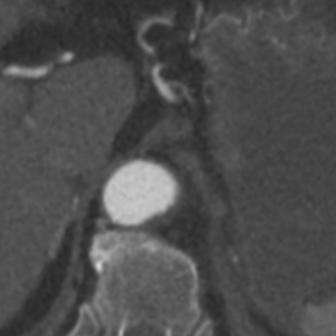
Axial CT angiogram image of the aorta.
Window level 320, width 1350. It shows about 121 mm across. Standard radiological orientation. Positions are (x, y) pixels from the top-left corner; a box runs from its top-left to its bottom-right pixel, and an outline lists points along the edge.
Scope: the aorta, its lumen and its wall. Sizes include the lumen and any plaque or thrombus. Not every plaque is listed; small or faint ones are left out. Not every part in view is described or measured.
Findings:
Aorta (104, 159)-(177, 225): no aneurysm, dissection or stenosis, measuring 28 by 22 mm. Contrast-filled lumen: about 660 HU.
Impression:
No aneurysm, dissection or stenosis here.